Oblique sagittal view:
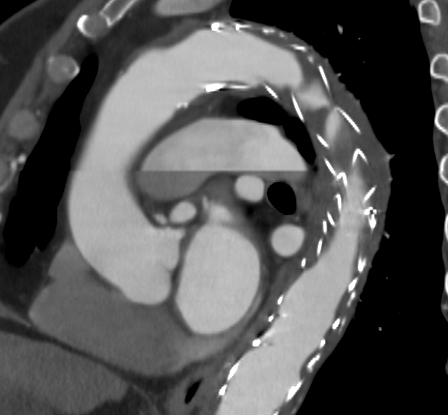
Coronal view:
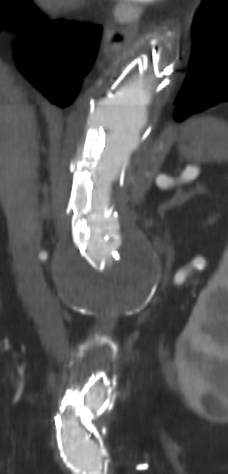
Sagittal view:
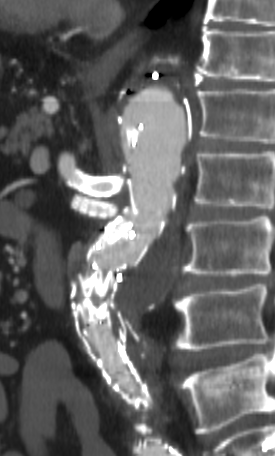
CT of the aorta, lengthwise reformats of the chest and abdomen.
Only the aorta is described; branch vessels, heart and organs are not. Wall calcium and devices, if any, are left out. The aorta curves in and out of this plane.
Summary:
Contrast-enhanced, arterial phase. Diagnosis for the scan as a whole: aortic aneurysm.